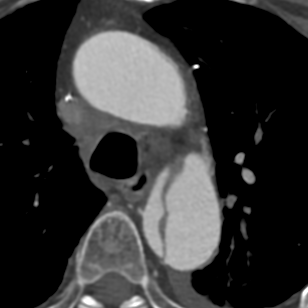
Transverse CT angiography image through the chest.
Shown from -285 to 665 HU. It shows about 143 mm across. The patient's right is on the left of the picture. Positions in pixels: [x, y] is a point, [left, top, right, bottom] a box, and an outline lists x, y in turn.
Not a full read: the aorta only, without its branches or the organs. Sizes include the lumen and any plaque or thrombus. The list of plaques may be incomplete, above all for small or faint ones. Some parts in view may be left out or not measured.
Findings:
Ascending aorta [74, 31, 186, 125]: borderline calibre; not dissected or narrowed, short axis about 39 mm (oblique cut).
Descending thoracic aorta [141, 154, 220, 269]: dissection, with two lumens, short axis about 36 mm (oblique cut). True lumen: outline [163, 171, 168, 171, 168, 177, 160, 195, 165, 202, 165, 210, 159, 220, 158, 230, 162, 242, 165, 243, 165, 250, 163, 256, 159, 256, 144, 234, 141, 211, 146, 207, 156, 179], along the right wall, near 360 HU. False lumen: outline [189, 154, 203, 156, 208, 162, 209, 179, 218, 204, 220, 233, 217, 246, 205, 262, 191, 269, 176, 269, 164, 262, 167, 245, 166, 194, 173, 184, 174, 176, 183, 168, 185, 158], near 370 HU.
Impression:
Borderline calibre of the ascending aorta. Dissection of the descending thoracic aorta. The ascending aorta is spared here and on the rest of the scan: Stanford type B.